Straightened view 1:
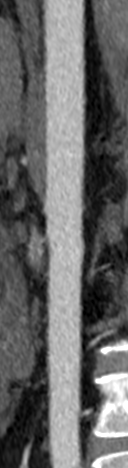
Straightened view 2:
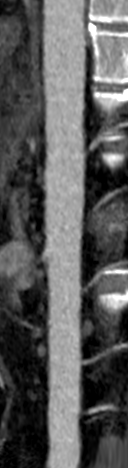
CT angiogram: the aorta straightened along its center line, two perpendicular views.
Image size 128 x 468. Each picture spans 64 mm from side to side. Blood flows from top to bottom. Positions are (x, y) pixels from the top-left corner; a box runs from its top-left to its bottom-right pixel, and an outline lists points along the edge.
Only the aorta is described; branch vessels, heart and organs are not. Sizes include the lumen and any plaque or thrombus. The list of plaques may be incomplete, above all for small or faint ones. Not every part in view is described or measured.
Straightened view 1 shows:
Aorta from the descending thoracic part to the abdominal part outline (46, 0) (82, 0) (83, 10) (78, 467) (54, 467) (50, 443) (51, 248) (45, 211) (48, 186): normal, up to about 18 mm wide on this picture.
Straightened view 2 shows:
Aorta from the descending thoracic part to the abdominal part outline (45, 0) (83, 0) (81, 134) (84, 154) (78, 250) (80, 364) (76, 467) (51, 467) (48, 464) (51, 453) (51, 298) (49, 264) (43, 258) (48, 238) (47, 191) (44, 186) (48, 148): normal, up to about 20 mm wide on this picture.
IMPRESSION
Normal aorta here.